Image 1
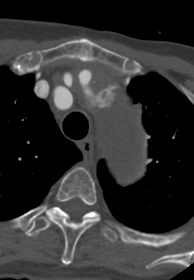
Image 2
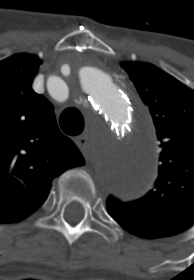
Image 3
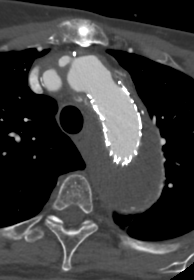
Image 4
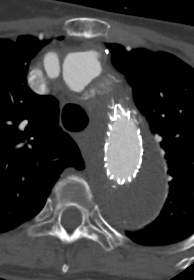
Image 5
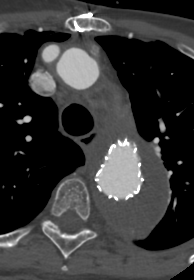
Consecutive axial CT images running from head to feet.
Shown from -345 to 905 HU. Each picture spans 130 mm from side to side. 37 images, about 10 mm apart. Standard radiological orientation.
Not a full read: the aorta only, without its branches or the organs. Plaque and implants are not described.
Images 1-5 pass through the ascending aorta, aortic arch and descending thoracic aorta.
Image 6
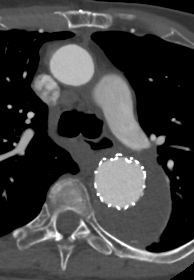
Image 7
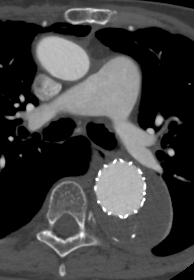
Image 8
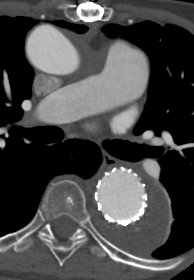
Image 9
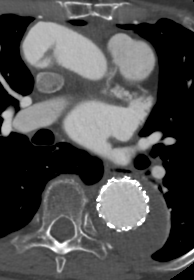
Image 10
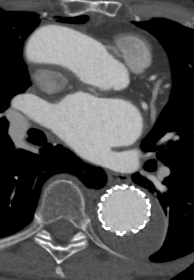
Images 6-10 pass through the ascending aorta and descending thoracic aorta.
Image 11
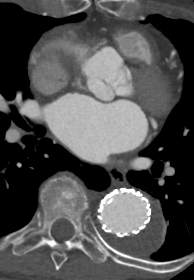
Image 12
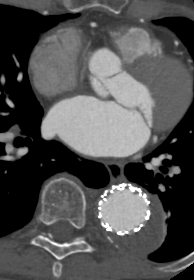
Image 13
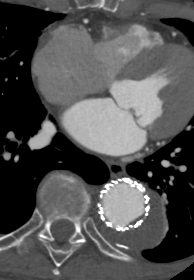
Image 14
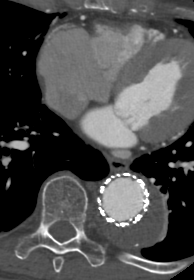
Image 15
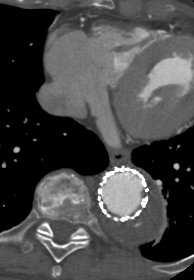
Images 11-15 pass through the proximal ascending aorta and descending thoracic aorta.
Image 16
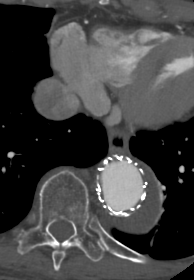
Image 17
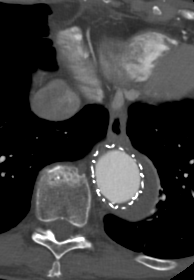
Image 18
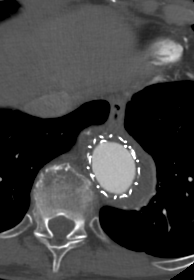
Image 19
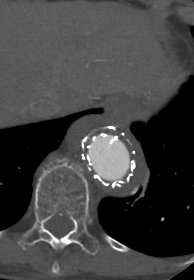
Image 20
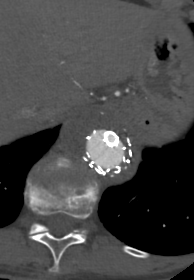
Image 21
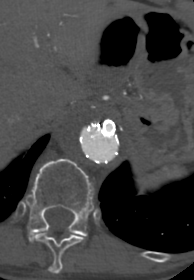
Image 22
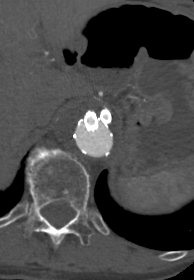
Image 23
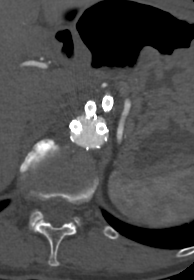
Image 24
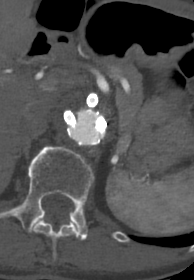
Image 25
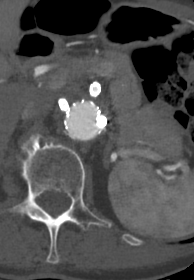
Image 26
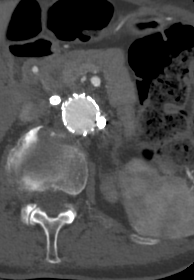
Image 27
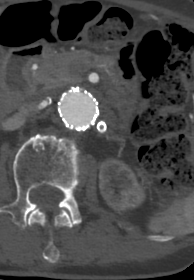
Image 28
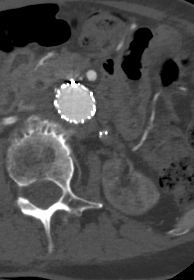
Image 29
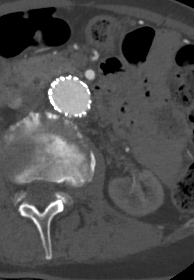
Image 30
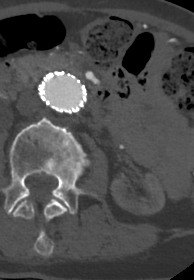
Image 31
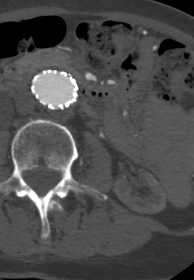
Images 29-31 pass through the abdominal aorta.
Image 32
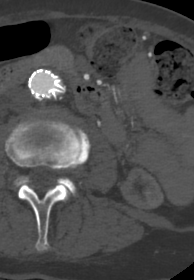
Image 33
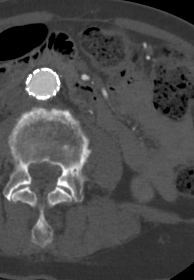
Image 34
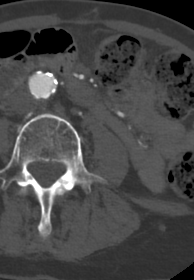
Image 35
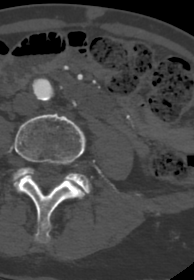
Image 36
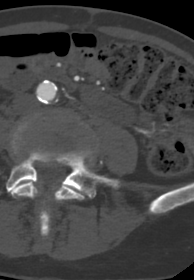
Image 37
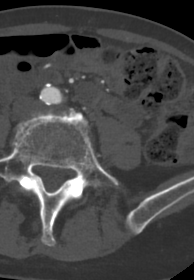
Images 32 to 37: abdominal aorta and aortic bifurcation.
IMPRESSION
This is an arterial-phase CT angiogram. Taken as a whole, the scan shows an aortic aneurysm.